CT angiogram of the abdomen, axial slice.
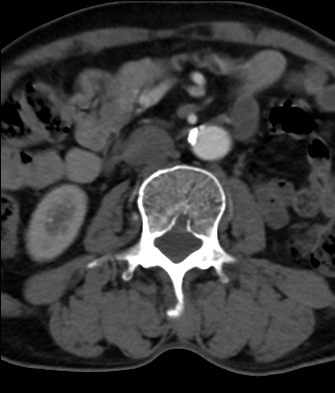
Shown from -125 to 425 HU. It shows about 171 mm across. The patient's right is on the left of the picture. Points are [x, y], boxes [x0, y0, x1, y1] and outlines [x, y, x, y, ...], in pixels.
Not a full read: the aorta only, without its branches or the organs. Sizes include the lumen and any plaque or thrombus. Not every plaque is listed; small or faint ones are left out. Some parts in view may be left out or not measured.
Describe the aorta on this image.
Abdominal aorta: [189, 126, 227, 158]
- finding: not aneurysmal, dissected or narrowed
- size: 21 x 17 mm
- patent lumen: [212, 143], about 240 HU
- wall calcification: [192, 136], on the right anterior side